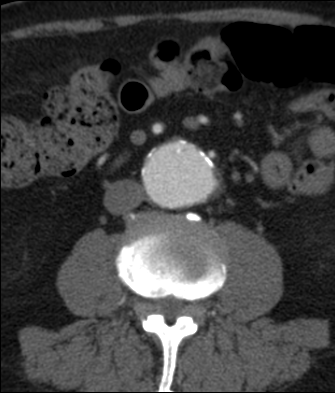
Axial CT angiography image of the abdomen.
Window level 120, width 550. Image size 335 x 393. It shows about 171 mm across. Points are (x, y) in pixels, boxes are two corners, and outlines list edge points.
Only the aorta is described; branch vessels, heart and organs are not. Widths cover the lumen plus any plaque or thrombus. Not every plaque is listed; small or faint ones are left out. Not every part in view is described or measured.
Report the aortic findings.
Abdominal aorta (141, 140)-(215, 207): aneurysmal dilatation, 38 x 34 mm. Calcified plaque: (209, 162), along the left anterior wall.